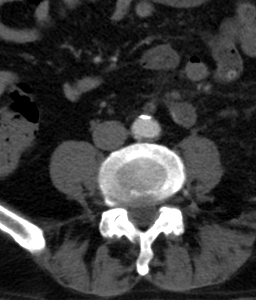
Axial CT angiogram image of the abdomen.
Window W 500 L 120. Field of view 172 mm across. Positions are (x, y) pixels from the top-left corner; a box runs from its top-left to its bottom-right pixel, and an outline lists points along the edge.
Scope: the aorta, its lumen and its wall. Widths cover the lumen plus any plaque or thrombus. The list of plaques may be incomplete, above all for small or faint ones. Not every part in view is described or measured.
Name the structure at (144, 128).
Contrast-filled lumen of the abdominal aorta.
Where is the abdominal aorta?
(131, 115)-(160, 142).
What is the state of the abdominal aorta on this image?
Single lumen, without aneurysm or stenosis.
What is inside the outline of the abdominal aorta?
Contrast-filled lumen: outline (137, 119) (143, 119) (145, 122) (151, 120) (155, 122) (159, 129) (157, 134) (152, 134) (151, 136) (141, 135) (139, 138) (135, 137) (133, 125). Non-calcified plaque or thrombus: (150, 140), along the left posterior wall, about 50 HU. Calcified plaque: (144, 117), on the anterior side.
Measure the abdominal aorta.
20 x 18 mm.